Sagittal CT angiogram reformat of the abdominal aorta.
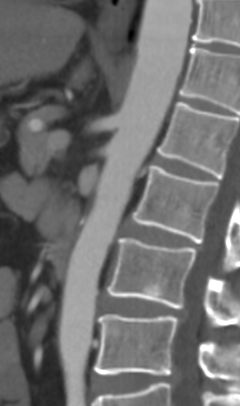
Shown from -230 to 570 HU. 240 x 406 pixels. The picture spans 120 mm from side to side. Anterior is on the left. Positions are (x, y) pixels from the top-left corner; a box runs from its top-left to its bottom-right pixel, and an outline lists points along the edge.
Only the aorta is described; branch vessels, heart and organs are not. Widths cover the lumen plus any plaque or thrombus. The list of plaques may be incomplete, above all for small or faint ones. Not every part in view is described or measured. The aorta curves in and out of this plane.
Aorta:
Aorta from the descending thoracic part to the abdominal part outline (148, 0) (191, 0) (182, 63) (97, 273) (91, 342) (83, 368) (65, 369) (61, 322) (75, 237) (82, 231) (76, 229) (77, 220) (87, 204) (96, 203) (108, 146) (118, 131) (112, 127) (114, 117) (124, 105) (137, 63): not aneurysmal, dissected or narrowed, up to about 23 mm wide on this picture. Non-calcified plaque or thrombus: (88, 209).
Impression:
No aneurysm, dissection or stenosis here. Atherosclerosis, with non-calcified plaque or thrombus.